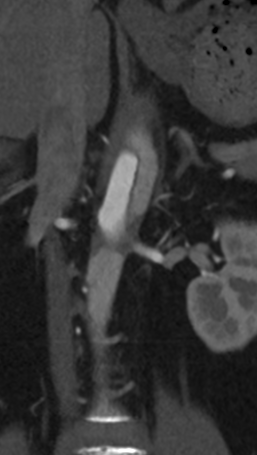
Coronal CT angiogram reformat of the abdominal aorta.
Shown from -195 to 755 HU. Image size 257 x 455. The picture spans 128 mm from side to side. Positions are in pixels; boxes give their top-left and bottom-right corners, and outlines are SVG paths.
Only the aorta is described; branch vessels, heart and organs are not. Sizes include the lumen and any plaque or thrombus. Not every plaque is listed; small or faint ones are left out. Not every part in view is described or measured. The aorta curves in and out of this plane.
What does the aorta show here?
Aorta from the diaphragm to the abdominal part outline M131 134L149 138L156 170L134 248L120 264L108 307L110 316L102 327V337L106 341H95L96 333L88 324L91 321L82 316L90 311V247L100 228L98 212L115 161L127 149Z: dissection, with two lumens, greatest width here about 21 mm. True lumen: outline M123 151H129L135 155V172L127 199L124 231L117 240H112L107 238L100 228L98 212L104 202L115 161Z, about 420 HU. False lumen: outline M104 249L110 255L118 253L122 260L102 327L104 340L95 341L96 333L92 331L91 325L94 319L88 308L90 306L89 292L92 286L88 281V272L91 259Z; outline M131 134H142L149 138L156 165L146 205L142 212L132 213L130 210L133 208V191L139 175L136 163L140 162V157L136 152L135 144L133 142L129 145L127 142Z. Non-calcified plaque or thrombus: (x=88, y=316); (x=128, y=239).